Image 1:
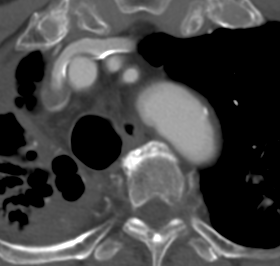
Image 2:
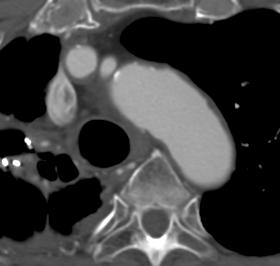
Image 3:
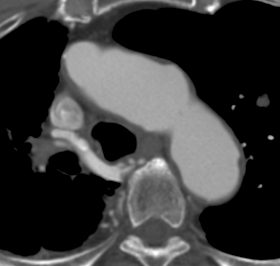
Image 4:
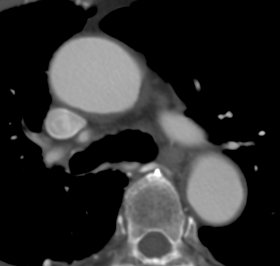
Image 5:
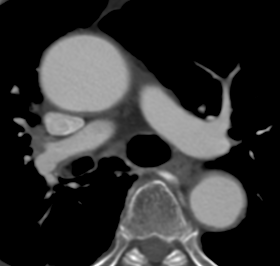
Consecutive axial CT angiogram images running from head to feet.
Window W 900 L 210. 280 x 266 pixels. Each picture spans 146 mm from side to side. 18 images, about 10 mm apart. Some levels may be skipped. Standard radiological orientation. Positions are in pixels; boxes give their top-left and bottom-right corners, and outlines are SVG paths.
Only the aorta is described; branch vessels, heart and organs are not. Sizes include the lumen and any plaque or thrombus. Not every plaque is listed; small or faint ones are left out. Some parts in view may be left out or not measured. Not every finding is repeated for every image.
Image 2. Aortic arch outline M106 58H112L119 63L154 62L173 68L190 80L218 107L223 122L231 133L235 158L232 166L215 187L207 190L193 187L178 169L166 144L147 129L138 127L121 112L112 98L110 80L101 73V65Z: no dissection or stenosis seen; the true width is hard to judge on this cut, cut lengthwise, about 34 mm wide. Non-calcified wall material: (x=204, y=187); (x=214, y=108). Calcified plaque: (x=116, y=75).
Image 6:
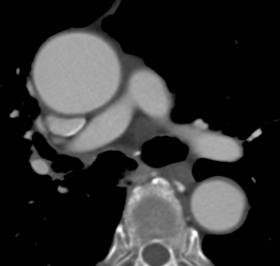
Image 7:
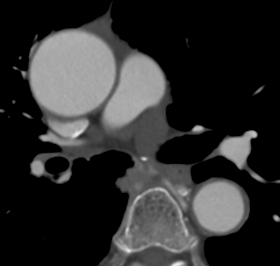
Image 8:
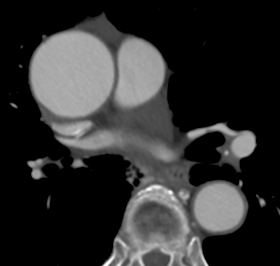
Image 7. Ascending aorta x1=30 y1=31 x2=115 y2=115: dilated, about 45 mm across. Descending thoracic aorta x1=190 y1=181 x2=248 y2=231: not aneurysmal, dissected or narrowed, about 29 mm across. Non-calcified wall material: (x=246, y=204), on the left side.
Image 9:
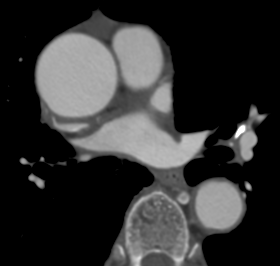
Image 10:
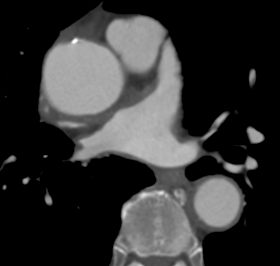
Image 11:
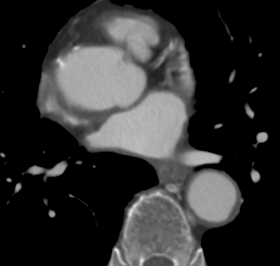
Image 9. Proximal ascending aorta x1=36 y1=34 x2=116 y2=116: mildly dilated, measuring 44 by 42 mm. Descending thoracic aorta x1=191 y1=179 x2=241 y2=231: single lumen, without aneurysm or stenosis, about 27 mm across.
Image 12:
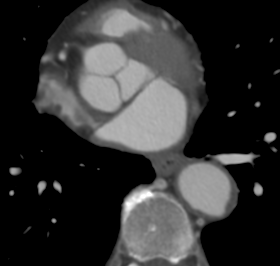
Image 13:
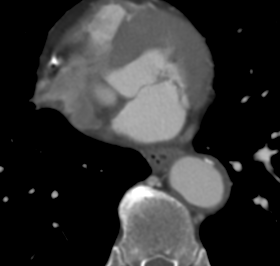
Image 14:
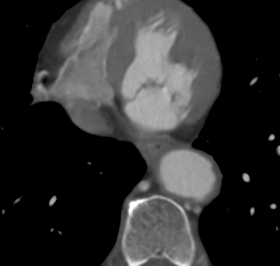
Image 14. Descending thoracic aorta x1=155 y1=148 x2=217 y2=204: no aneurysm, dissection or stenosis, short axis about 29 mm (oblique cut). Patent lumen: (x=186, y=173). Non-calcified wall material: (x=157, y=170), on the right side; (x=184, y=200), on the posterior side.
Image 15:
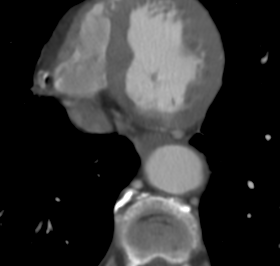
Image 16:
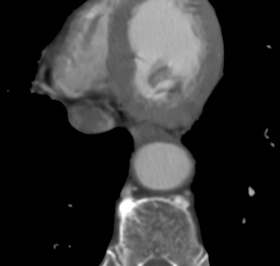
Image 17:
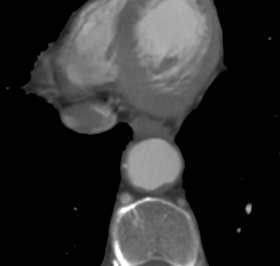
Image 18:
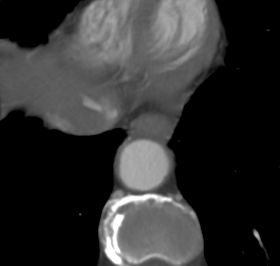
Image 17. Aorta x1=121 y1=138 x2=180 y2=191: single lumen, without aneurysm or stenosis, diameter about 29 mm. Non-calcified wall material: (x=125, y=172), on the right side; (x=163, y=186), on the left posterior side.
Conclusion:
Dilatation of the ascending aorta, seen on image 7. Mild dilatation of the aortic arch and descending thoracic aorta, seen from images 3 to 5. No dissection or stenosis on these images. Calcified and non-calcified wall material.